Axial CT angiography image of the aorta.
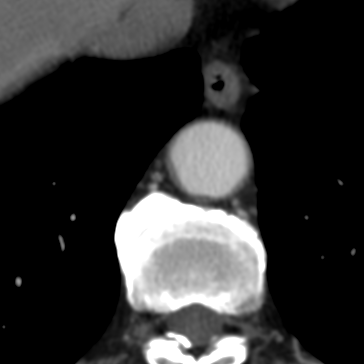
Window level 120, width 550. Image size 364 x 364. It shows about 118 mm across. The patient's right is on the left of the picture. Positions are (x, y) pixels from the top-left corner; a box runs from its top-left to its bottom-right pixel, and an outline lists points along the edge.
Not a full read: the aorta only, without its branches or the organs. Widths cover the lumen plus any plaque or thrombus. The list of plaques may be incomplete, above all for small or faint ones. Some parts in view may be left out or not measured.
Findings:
Aorta outline (200, 123) (227, 127) (244, 146) (246, 171) (234, 188) (221, 196) (190, 192) (181, 183) (171, 159) (177, 138): not aneurysmal, dissected or narrowed, about 24 mm across.
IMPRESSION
No aneurysm, dissection or stenosis here.